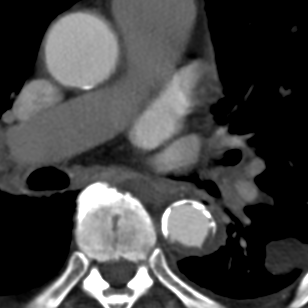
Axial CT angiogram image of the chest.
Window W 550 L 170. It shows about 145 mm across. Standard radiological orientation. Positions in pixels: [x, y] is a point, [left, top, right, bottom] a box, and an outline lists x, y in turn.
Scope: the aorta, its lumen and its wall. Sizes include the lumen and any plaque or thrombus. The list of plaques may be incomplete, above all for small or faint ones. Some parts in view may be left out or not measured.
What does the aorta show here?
Proximal ascending aorta [48, 14, 115, 91]: not aneurysmal, dissected or narrowed, diameter about 33 mm. Patent lumen: near 250 HU.
Descending thoracic aorta [161, 201, 225, 252]: non-enhancing thickening of the wall, 31 x 24 mm. Patent lumen: outline [172, 206, 184, 208, 189, 206, 207, 220, 208, 230, 200, 245, 189, 245, 170, 238, 169, 218], taking 50% of the vessel's area. Wall thickening: [210, 242], on the left posterior side, near 30 HU. Wall calcification: [166, 213], on the right side; [207, 214], on the left anterior side.